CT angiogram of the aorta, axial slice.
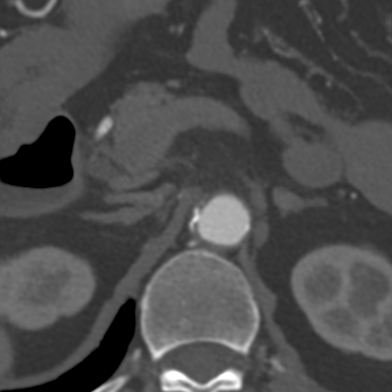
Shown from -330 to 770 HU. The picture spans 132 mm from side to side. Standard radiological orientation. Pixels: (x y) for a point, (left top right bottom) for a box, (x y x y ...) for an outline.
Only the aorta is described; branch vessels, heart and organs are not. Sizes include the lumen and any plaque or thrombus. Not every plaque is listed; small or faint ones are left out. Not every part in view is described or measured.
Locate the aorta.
Outline (213 191 225 191 237 197 251 215 247 234 235 246 218 248 189 229 191 209).
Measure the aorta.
Measuring 21 by 19 mm.
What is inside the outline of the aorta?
Contrast-filled lumen: (224 221), near 410 HU. Wall calcification: (196 218), on the right side.
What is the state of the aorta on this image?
Single lumen, without aneurysm or stenosis.